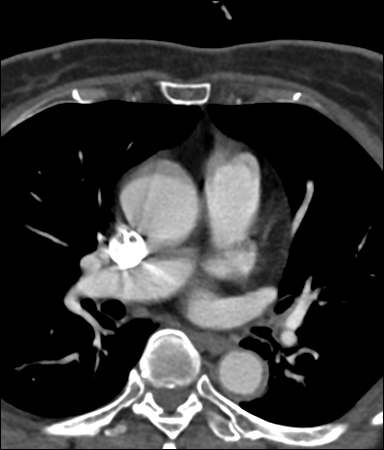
Axial CT angiogram image of the chest.
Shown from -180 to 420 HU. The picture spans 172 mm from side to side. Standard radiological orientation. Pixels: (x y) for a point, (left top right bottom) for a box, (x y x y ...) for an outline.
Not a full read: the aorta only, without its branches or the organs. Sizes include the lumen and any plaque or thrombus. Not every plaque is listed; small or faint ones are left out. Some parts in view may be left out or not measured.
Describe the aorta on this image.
Ascending aorta (122 165 195 242): not aneurysmal, dissected or narrowed, diameter about 34 mm.
Descending thoracic aorta (215 345 269 399): not aneurysmal, dissected or narrowed, diameter about 24 mm. Lumen: (243 376). Non-calcified plaque or thrombus: (252 351), around most of the circumference, about 70 HU.